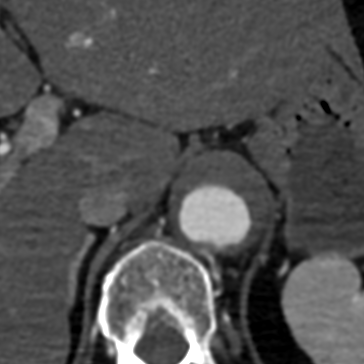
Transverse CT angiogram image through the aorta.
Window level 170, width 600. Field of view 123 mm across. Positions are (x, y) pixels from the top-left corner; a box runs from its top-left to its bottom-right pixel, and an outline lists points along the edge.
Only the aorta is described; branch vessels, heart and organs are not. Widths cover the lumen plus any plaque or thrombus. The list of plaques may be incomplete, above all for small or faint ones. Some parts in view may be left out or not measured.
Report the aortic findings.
Aorta (170, 156)-(267, 251): non-enhancing thickening of the wall, diameter about 33 mm. Contrast-filled lumen: (214, 215), taking 45% of the vessel's area, near 300 HU. Wall thickening: (217, 172), nearly circumferential.